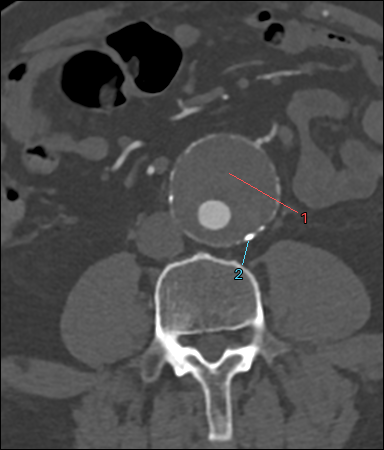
CT angiogram of the abdomen, axial slice.
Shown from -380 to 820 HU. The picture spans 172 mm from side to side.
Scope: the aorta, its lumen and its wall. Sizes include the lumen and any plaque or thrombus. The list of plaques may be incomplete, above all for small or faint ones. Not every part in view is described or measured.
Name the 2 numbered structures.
1. Non-calcified plaque or thrombus in the abdominal aorta.
2. Calcified plaque in the abdominal aorta.
Aneurysm of the abdominal aorta. Calcified and non-calcified wall material.